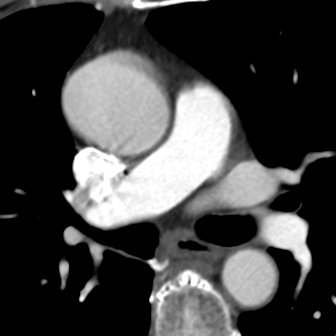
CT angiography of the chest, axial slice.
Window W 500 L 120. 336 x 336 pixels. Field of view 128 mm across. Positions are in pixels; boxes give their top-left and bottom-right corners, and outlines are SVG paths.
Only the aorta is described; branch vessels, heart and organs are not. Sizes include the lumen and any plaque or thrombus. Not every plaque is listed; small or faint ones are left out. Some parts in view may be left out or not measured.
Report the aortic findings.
[{"segment": "ascending aorta", "location": "x1=63 y1=53 x2=168 y2=154", "finding": "slightly wide (borderline), with no dissection or stenosis", "size": "about 35 mm wide, cut at a slant"},
{"segment": "descending thoracic aorta", "location": "x1=223 y1=250 x2=273 y2=304", "finding": "no aneurysm, dissection or stenosis", "size": "diameter about 20 mm"}]